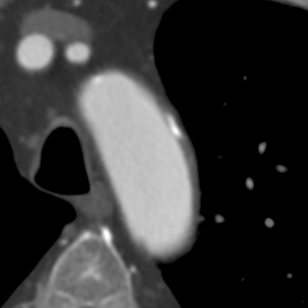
Axial CT angiography image of the upper chest.
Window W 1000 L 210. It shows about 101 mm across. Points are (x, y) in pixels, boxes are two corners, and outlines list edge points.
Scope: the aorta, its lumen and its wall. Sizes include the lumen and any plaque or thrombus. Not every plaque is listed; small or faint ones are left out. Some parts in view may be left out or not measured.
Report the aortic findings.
Aortic arch: outline (106, 75) (122, 75) (129, 80) (161, 114) (169, 114) (176, 121) (182, 135) (180, 152) (190, 186) (190, 214) (184, 234) (163, 249) (152, 249) (130, 227) (95, 129) (83, 107) (83, 94) (89, 84) (96, 77)
- finding: not aneurysmal, dissected or narrowed
- size: seen along its length, about 25 mm in width
- calcified plaque: (175, 130)